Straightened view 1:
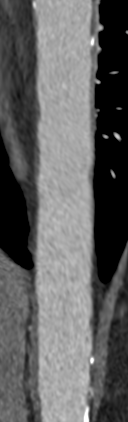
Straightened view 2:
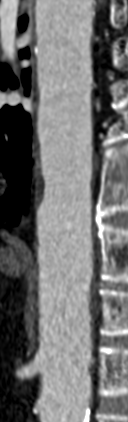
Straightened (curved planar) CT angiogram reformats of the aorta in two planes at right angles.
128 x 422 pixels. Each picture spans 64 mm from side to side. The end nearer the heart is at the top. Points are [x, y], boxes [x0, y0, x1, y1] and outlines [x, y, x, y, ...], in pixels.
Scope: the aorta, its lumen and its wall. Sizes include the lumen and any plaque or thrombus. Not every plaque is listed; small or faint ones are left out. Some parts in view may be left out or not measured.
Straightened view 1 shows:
Aorta from the descending thoracic part to the abdominal part [31, 0, 95, 421]: no aneurysm, dissection or stenosis, greatest width here about 28 mm. Non-calcified wall material: [92, 52]. Wall calcification: [86, 421]; [91, 360]; [92, 42].
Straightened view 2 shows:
Aorta from the descending thoracic part to the abdominal part [31, 0, 94, 421]: not aneurysmal, dissected or narrowed, greatest width here about 28 mm. Non-calcified wall material: [36, 144]; [41, 185]. Wall calcification: [36, 50]; [86, 421].
Impression:
No aneurysm, dissection or stenosis here. Atherosclerosis, with calcified and non-calcified wall material.